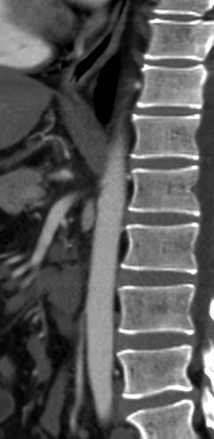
Sagittal CT angiography reformat of the abdominal aorta.
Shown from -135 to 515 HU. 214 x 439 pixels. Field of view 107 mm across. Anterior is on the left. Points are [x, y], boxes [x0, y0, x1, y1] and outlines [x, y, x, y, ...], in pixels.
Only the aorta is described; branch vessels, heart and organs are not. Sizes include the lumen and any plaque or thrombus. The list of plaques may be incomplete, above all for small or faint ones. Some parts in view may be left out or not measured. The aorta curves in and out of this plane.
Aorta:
Abdominal aorta outline [115, 150, 121, 151, 123, 198, 118, 239, 115, 245, 111, 295, 110, 393, 95, 393, 88, 367, 87, 302, 92, 275, 99, 198, 104, 189, 103, 180]: unremarkable, cut off-center by this plane.
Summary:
Normal aorta here.